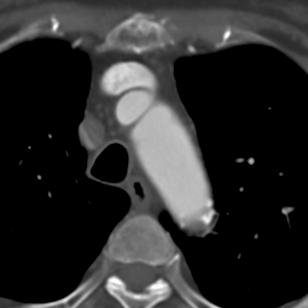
Transverse CT angiography image through the upper chest.
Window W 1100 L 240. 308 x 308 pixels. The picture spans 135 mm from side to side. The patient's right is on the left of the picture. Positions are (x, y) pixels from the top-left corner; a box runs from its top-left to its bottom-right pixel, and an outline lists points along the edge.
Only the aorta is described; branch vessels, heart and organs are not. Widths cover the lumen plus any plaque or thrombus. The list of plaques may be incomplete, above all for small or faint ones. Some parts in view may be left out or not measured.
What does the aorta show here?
Aortic arch: outline (142, 98) (153, 98) (166, 105) (188, 134) (201, 164) (208, 193) (213, 199) (213, 215) (208, 227) (196, 230) (180, 227) (159, 190) (140, 164) (130, 129) (117, 119) (116, 107) (121, 102)
- finding: no aneurysm, dissection or stenosis
- size: seen along its length, about 24 mm in width
- patent lumen: near 480 HU
- calcified plaque: (206, 219)